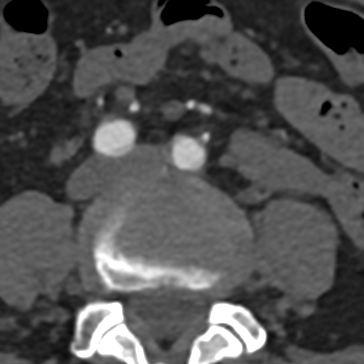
Axial CT angiography image of the lower abdomen.
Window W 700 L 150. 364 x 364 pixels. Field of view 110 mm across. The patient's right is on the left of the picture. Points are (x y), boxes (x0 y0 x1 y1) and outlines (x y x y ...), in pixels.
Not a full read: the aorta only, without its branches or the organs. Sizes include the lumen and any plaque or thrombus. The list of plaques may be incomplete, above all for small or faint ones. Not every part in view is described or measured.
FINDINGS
Left iliac artery (189 160): no dissection or stenosis seen.
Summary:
No dissection or stenosis here.